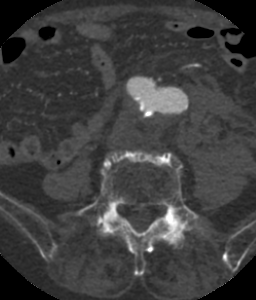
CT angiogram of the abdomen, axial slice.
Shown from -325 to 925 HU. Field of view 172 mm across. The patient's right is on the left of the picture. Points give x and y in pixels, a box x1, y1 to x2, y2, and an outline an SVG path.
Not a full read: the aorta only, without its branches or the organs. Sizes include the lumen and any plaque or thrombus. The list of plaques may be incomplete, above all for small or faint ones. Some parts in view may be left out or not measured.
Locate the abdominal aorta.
x1=127 y1=77 x2=187 y2=126.
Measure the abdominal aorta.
About 32 mm wide, cut at a slant.
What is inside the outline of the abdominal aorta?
Contrast-filled lumen: outline M133 77H144L153 84V89L155 91L156 87H175L180 89L187 96V107L179 113H172L170 111L164 114L151 108L146 109L144 101L140 99V96H136L135 94L131 95L127 91V82Z, along the left anterior wall, near 470 HU. Non-calcified plaque or thrombus: outline M128 95L132 98V102L135 101L137 103V112L142 114L140 117L141 119L151 118L155 112L164 115L171 114L172 118L159 126H148L137 121L128 109Z, along the right posterior wall, about 60 HU. Calcified plaque: (x=148, y=113), along the right posterior wall.
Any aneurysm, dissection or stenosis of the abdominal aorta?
Aneurysm.